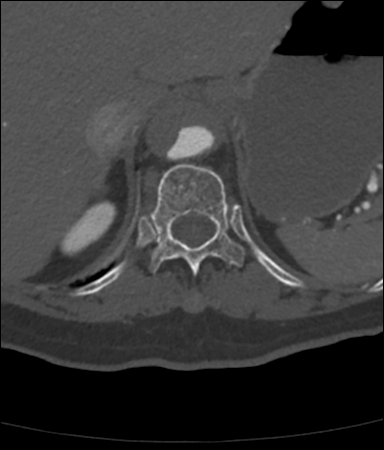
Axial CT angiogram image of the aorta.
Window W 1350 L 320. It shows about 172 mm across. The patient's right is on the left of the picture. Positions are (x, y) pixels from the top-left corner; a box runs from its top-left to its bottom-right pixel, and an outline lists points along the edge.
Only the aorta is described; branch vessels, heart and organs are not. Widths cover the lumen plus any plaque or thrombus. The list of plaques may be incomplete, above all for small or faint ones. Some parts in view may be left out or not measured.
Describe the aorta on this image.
[{"segment": "aorta", "location": "(147, 102)-(221, 158)", "finding": "dissection, with two lumens", "size": "34 x 24 mm", "true lumen": "(194, 140), on the left posterior side", "false lumen": "(164, 135), along the right wall, about 80 HU"}]